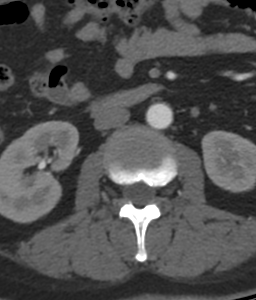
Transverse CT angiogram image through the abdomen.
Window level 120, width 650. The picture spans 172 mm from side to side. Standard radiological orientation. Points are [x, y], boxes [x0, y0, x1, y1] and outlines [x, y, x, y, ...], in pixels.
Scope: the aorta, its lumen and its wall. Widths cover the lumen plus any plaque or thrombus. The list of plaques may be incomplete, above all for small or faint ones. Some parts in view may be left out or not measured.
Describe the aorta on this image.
Abdominal aorta: outline [156, 104, 164, 104, 171, 112, 171, 121, 164, 127, 154, 127, 147, 120, 148, 110]
- finding: not aneurysmal, dissected or narrowed
- size: measuring 17 by 16 mm
- patent lumen: about 270 HU